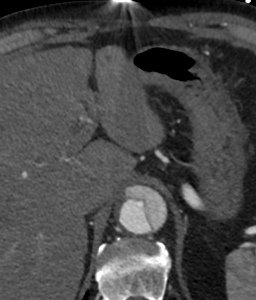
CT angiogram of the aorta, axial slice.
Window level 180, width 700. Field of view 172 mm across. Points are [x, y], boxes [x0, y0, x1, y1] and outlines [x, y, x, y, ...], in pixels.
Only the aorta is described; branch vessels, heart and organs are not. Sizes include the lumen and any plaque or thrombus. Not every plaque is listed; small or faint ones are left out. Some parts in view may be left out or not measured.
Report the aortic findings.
[{"segment": "aorta", "location": "outline [134, 186, 149, 188, 154, 191, 164, 203, 165, 217, 163, 222, 156, 229, 135, 233, 124, 228, 117, 221, 114, 214, 115, 203, 121, 194, 129, 187]", "finding": "dissected, with a true and a false lumen", "size": "about 33 mm across", "true lumen": "outline [128, 199, 140, 200, 143, 202, 143, 206, 147, 207, 145, 217, 149, 221, 151, 229, 147, 232, 135, 233, 128, 230, 120, 222, 120, 211, 123, 204], along the right posterior wall, about 330 HU", "false lumen": "outline [134, 186, 149, 188, 154, 191, 164, 203, 165, 217, 163, 222, 156, 229, 149, 220, 146, 200, 140, 196, 129, 196, 125, 194, 129, 187], along the left anterior wall, about 250 HU", "non-calcified plaque or thrombus": "outline [123, 193, 129, 197, 122, 204, 117, 220, 114, 214, 114, 206, 119, 196], on the right side, near 40 HU"}]